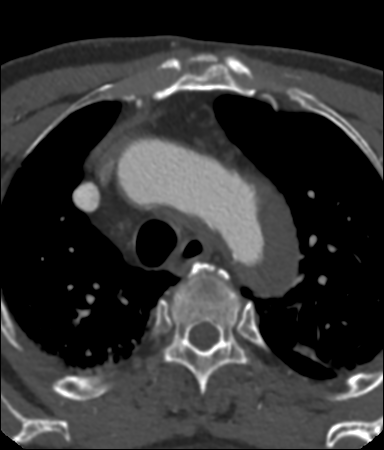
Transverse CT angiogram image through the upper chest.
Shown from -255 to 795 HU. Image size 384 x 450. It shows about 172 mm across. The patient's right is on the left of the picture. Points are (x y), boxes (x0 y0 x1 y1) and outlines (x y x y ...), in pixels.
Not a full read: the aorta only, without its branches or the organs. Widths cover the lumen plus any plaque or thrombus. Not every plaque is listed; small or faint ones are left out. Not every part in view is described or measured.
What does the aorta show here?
Aortic arch: outline (139 140 158 140 174 144 213 159 225 168 239 167 264 180 279 196 294 222 296 275 291 284 277 294 261 294 252 290 237 275 212 230 198 224 187 213 171 204 139 204 132 200 120 183 119 160 123 152)
- finding: wall partly thickened by non-enhancing material
- size: cut lengthwise, about 34 mm wide
- contrast-filled lumen: (166 175), near 400 HU
- wall thickening: outline (243 173 251 173 264 180 279 196 294 222 296 275 291 284 277 294 261 294 252 290 231 266 216 236 216 232 219 232 231 256 247 266 266 258 263 235 257 220 255 188 259 186 255 179 247 183), near 50 HU